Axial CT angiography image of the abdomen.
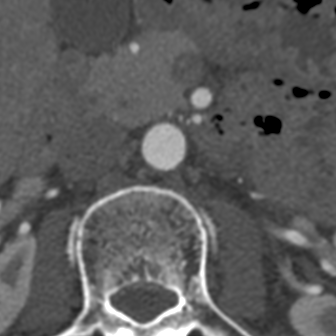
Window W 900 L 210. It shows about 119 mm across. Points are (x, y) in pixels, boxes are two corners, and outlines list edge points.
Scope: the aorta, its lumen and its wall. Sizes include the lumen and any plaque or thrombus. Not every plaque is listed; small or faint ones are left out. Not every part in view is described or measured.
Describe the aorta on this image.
[{"segment": "abdominal aorta", "location": "outline (160, 124) (173, 125) (183, 137) (183, 157) (172, 168) (156, 168) (143, 154) (147, 133)", "finding": "single lumen, without aneurysm or stenosis", "size": "about 15 mm across", "lumen": "about 380 HU"}]